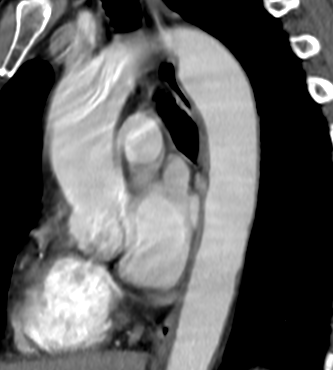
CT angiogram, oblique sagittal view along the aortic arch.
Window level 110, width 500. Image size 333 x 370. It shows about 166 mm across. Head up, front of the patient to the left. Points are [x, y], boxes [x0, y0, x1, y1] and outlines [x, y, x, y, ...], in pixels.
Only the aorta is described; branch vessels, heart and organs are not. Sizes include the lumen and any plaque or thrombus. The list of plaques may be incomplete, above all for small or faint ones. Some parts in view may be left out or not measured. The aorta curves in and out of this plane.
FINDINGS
Aorta from the ascending part to the arch [47, 40, 147, 213]: no aneurysm, dissection or stenosis, greatest width here about 34 mm.
Aorta from the arch to the diaphragm outline [178, 27, 211, 36, 232, 56, 244, 74, 258, 117, 253, 212, 247, 226, 241, 264, 234, 278, 234, 292, 206, 369, 167, 369, 204, 227, 205, 184, 209, 183, 210, 167, 204, 120, 178, 77, 178, 57, 162, 45, 162, 34, 164, 36]: no aneurysm, dissection or stenosis, greatest width here about 29 mm.
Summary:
No aneurysm, dissection or stenosis here.